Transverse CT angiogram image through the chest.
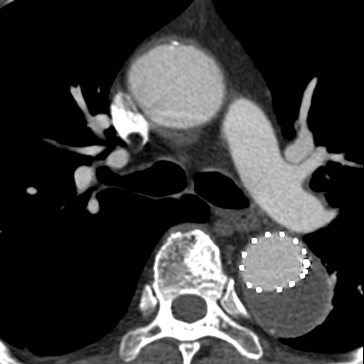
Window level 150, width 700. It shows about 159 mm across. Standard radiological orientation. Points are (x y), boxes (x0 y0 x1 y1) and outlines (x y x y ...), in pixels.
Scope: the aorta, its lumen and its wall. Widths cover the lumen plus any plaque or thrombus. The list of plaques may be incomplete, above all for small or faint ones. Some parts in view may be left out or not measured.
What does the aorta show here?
Ascending aorta outline (172 44 194 46 215 63 222 74 222 103 208 120 198 125 187 128 147 126 130 103 129 70 132 64 150 49): mild dilatation, 43 x 37 mm. Contrast-filled lumen: about 280 HU.
Descending aorta outline (271 233 285 233 297 241 305 253 317 261 325 274 328 307 318 322 298 334 277 334 266 328 252 311 246 296 241 275 241 260 246 253 246 247 259 237): dissected segment, measuring 46 by 35 mm. True lumen: outline (271 233 291 237 302 246 304 255 299 259 303 266 296 280 264 291 243 280 241 260 247 255 249 244 255 244 259 237 269 238), along the right anterior wall. Non-calcified wall material: (295 309), along the left posterior wall, near 20 HU. A stent is in place; its struts show as bright spots around the lumen.